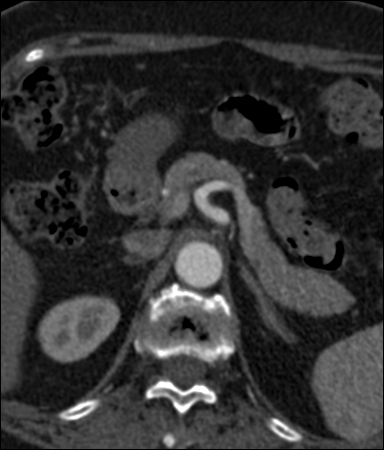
Transverse CT angiography image through the aorta.
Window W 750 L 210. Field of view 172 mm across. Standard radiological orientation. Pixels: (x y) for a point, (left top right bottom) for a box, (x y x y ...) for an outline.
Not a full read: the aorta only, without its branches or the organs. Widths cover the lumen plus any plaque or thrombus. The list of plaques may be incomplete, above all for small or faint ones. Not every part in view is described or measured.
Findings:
Aorta (176 242 221 287): no aneurysm, dissection or stenosis, about 21 mm across. Patent lumen: about 330 HU.
Conclusion:
No aneurysm, dissection or stenosis here.